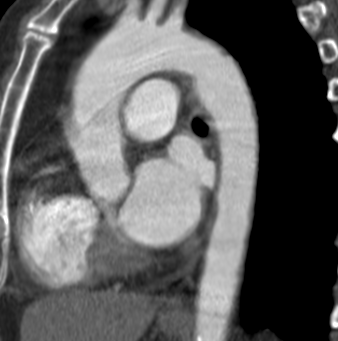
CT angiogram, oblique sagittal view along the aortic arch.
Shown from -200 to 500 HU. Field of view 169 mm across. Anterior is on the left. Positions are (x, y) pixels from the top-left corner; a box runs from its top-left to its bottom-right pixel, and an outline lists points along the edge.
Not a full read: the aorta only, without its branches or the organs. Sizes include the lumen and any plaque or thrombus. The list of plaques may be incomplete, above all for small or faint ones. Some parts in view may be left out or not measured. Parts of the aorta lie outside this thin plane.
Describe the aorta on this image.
[{"segment": "aorta from the ascending part to the descending thoracic part", "location": "outline (123, 16) (179, 26) (216, 48) (232, 61) (249, 99) (250, 220) (221, 340) (197, 340) (223, 153) (222, 134) (202, 102) (196, 76) (163, 67) (123, 91) (116, 117) (124, 175) (84, 175) (68, 139) (83, 64)", "finding": "not aneurysmal, dissected or narrowed", "size": "up to about 27 mm wide on this picture"}]